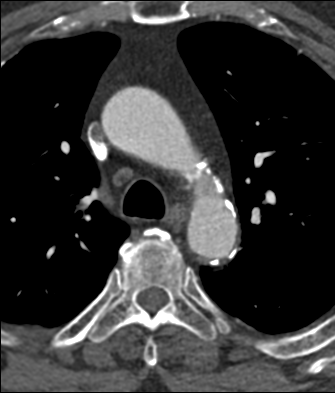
Axial CT angiography image of the upper chest.
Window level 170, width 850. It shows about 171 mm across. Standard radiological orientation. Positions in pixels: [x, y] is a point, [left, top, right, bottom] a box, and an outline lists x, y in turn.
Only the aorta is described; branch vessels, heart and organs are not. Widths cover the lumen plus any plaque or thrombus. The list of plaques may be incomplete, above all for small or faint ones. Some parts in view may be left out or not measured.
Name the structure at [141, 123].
Lumen of the aortic arch.
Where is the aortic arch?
Outline [127, 88, 147, 89, 169, 105, 184, 127, 193, 151, 207, 161, 211, 173, 222, 184, 241, 229, 240, 249, 230, 262, 204, 266, 187, 254, 183, 230, 197, 195, 182, 173, 176, 168, 145, 160, 110, 142, 102, 126, 102, 113, 107, 103].
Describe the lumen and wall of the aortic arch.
Lumen: about 330 HU. Non-calcified wall material: [195, 256]; [224, 261]. Wall calcification: [188, 176]; [201, 165]; [214, 262]; [229, 205]; [232, 254].
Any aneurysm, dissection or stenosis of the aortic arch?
No aneurysm, dissection or stenosis.
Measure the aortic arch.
Cut lengthwise, about 33 mm wide.